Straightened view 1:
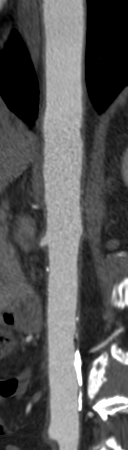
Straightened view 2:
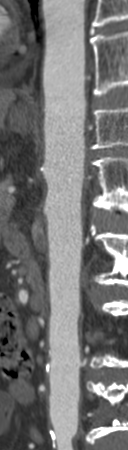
CT angiogram: the aorta straightened along its center line, two perpendicular views.
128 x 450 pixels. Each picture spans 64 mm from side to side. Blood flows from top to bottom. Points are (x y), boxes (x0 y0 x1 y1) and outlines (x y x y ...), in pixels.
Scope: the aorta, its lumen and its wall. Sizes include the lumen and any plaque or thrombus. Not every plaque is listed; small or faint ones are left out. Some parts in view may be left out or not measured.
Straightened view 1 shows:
Aorta from the descending thoracic part to the abdominal part (39 0 88 449): not aneurysmal, dissected or narrowed, up to about 23 mm wide on this picture. Non-calcified plaque or thrombus: outline (45 432 50 439 55 440 59 449 54 449 52 444 43 442 41 439); (79 270); (84 129). Calcified plaque: (78 368).
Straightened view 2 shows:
Aorta from the descending thoracic part to the abdominal part (39 0 89 449): no aneurysm, dissection or stenosis, up to about 24 mm wide on this picture. Non-calcified plaque or thrombus: (47 264); (79 435). Calcified plaque: (48 367); (53 436).
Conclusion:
No aneurysm, dissection or stenosis here. Atherosclerosis, with calcified plaque and non-calcified plaque or thrombus.